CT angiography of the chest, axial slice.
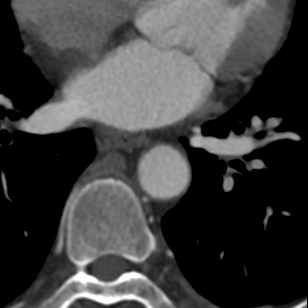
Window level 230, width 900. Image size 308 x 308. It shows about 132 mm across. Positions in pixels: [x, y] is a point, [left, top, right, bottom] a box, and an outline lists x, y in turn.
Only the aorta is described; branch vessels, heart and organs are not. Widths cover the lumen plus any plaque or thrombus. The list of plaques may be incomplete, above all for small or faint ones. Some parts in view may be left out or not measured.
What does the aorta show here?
[{"segment": "descending thoracic aorta", "location": "[140, 146, 187, 196]", "finding": "no aneurysm, dissection or stenosis", "size": "measuring 22 by 21 mm"}]